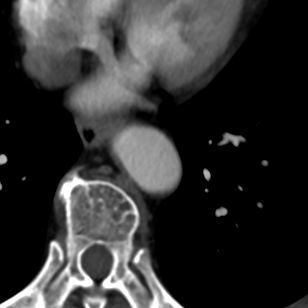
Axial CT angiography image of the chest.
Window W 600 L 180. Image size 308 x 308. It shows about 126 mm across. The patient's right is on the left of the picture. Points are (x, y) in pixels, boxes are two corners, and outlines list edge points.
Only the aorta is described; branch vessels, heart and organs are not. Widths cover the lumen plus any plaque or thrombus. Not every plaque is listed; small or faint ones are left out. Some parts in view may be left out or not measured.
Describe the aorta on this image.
[{"segment": "descending thoracic aorta", "location": "(114, 126)-(178, 191)", "finding": "single lumen, without aneurysm or stenosis", "size": "short axis about 21 mm (oblique cut)", "lumen": "near 240 HU"}]